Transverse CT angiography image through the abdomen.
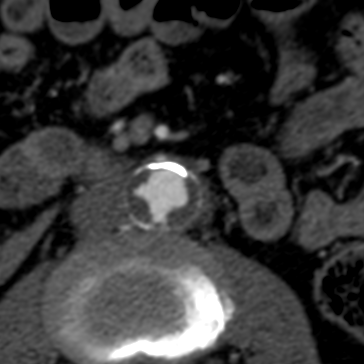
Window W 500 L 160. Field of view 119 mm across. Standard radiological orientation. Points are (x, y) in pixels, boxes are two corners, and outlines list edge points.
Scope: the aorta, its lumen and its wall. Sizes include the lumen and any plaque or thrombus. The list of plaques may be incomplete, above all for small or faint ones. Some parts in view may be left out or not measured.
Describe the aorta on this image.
Abdominal aorta (126, 161)-(197, 227): luminal narrowing, about 23 mm across. Patent lumen: outline (159, 171) (183, 179) (187, 190) (187, 200) (180, 207) (173, 207) (165, 221) (154, 221) (148, 202) (136, 193) (136, 189), 40% of the cross-section, about 250 HU. Non-calcified wall material: outline (141, 173) (147, 174) (147, 180) (133, 192) (147, 202) (153, 227) (149, 227) (147, 221) (136, 221) (126, 207) (126, 181), along the right wall; outline (186, 180) (197, 190) (197, 206) (186, 221) (166, 227) (167, 214) (173, 208) (184, 206) (188, 200), along the left posterior wall. Wall calcification: (178, 169), along the anterior wall.